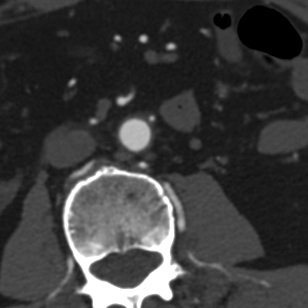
Axial CT angiogram image of the abdomen.
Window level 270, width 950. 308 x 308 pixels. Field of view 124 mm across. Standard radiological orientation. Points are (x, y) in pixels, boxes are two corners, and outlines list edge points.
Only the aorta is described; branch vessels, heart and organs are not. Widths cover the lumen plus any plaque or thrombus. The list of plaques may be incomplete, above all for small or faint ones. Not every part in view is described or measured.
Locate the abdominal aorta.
Outline (130, 119) (144, 121) (149, 128) (149, 141) (140, 150) (126, 151) (120, 146) (121, 126).
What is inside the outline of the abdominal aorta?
Patent lumen: about 480 HU.
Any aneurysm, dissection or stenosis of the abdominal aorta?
No aneurysm, dissection or stenosis.
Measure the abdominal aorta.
14 x 12 mm.